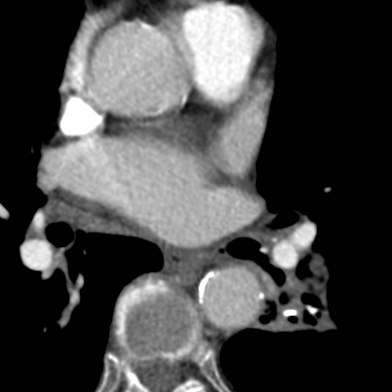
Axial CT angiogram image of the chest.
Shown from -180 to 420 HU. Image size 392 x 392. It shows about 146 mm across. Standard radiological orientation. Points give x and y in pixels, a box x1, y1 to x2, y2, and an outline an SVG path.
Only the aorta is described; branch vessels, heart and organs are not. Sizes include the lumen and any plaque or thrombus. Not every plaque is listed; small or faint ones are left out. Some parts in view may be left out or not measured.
FINDINGS
Proximal ascending aorta x1=87 y1=22 x2=187 y2=115: borderline calibre; not dissected or narrowed, diameter about 36 mm. Lumen: near 240 HU. Calcified plaque: (x=145, y=26), along the anterior wall.
Descending aorta x1=197 y1=263 x2=263 y2=327: not aneurysmal, dissected or narrowed, 25 x 24 mm. Lumen: about 220 HU. Calcified plaque: (x=202, y=285), along the right anterior wall; (x=261, y=295), along the left wall.
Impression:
Borderline calibre of the proximal ascending aorta. Atherosclerosis, with calcified plaque.